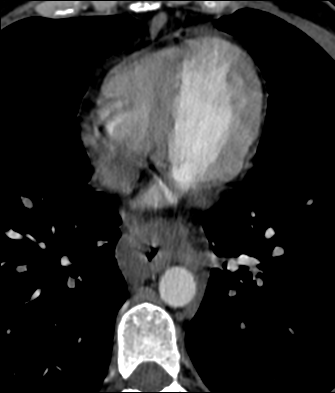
CT angiography of the chest, axial slice.
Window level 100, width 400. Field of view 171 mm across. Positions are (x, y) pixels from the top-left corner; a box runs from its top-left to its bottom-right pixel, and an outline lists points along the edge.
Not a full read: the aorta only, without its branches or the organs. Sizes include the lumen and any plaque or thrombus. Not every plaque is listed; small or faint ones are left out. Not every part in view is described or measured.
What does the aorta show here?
Descending thoracic aorta: outline (171, 269) (184, 269) (192, 277) (194, 292) (185, 303) (170, 304) (161, 296) (160, 283)
- finding: single lumen, without aneurysm or stenosis
- size: about 18 mm across
- contrast-filled lumen: near 180 HU